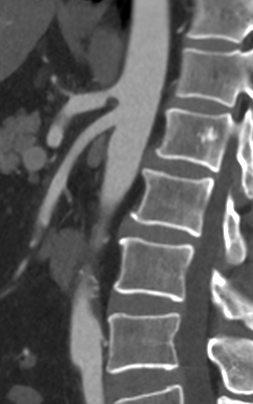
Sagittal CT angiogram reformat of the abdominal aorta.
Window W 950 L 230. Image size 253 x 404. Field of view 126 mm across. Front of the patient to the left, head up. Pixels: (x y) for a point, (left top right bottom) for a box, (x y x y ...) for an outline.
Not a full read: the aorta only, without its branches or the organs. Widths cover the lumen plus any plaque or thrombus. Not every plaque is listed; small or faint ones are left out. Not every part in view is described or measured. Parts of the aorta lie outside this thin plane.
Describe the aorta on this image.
[{"segment": "aorta from the descending thoracic part to the abdominal part", "location": "outline (134 0 166 0 166 24 168 26 166 65 157 108 135 174 120 199 112 205 112 208 104 209 102 196 107 171 109 141 116 129 112 124 112 111 119 104 119 100 113 96 113 87 123 75 128 57 134 20)", "finding": "single lumen, without aneurysm or stenosis", "size": "greatest width here about 21 mm"},
{"segment": "abdominal aorta", "location": "outline (80 287 86 287 98 303 96 308 101 318 99 325 100 371 82 371 72 358 71 313)", "finding": "not aneurysmal, dissected or narrowed", "size": "up to about 14 mm wide on this picture", "non-calcified wall material": "outline (93 299 98 303 96 308 100 313 100 322 90 310 89 301), near 40 HU"}]